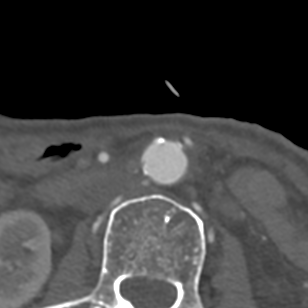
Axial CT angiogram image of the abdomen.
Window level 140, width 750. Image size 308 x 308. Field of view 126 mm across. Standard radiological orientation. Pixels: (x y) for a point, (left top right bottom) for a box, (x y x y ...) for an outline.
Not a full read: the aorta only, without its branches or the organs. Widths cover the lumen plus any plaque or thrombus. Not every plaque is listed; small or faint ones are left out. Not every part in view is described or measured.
Aorta:
Abdominal aorta outline (157 138 178 142 183 147 185 168 172 182 159 182 141 171 141 159): no aneurysm, dissection or stenosis, about 18 mm across. Calcified plaque: (161 140), along the anterior wall.
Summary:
No aneurysm, dissection or stenosis here. Atherosclerosis, with aortic wall calcification.